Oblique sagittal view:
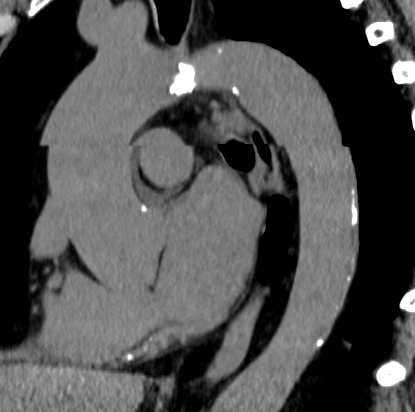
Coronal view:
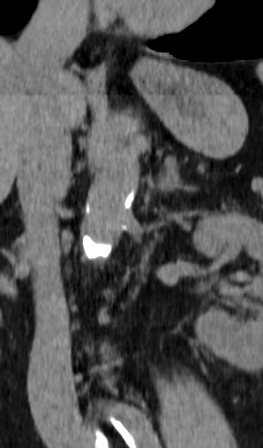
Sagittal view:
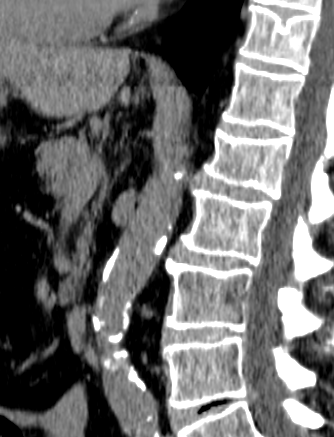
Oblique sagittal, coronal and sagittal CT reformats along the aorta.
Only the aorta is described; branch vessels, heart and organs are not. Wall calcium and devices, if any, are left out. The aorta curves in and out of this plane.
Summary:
This is an unenhanced scan. Attenuation in the aorta is near 50 HU. No significant aortic disease.